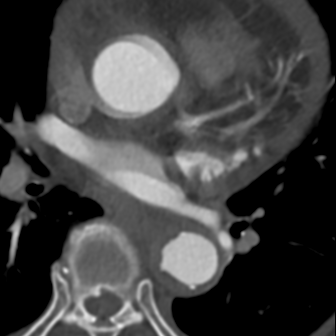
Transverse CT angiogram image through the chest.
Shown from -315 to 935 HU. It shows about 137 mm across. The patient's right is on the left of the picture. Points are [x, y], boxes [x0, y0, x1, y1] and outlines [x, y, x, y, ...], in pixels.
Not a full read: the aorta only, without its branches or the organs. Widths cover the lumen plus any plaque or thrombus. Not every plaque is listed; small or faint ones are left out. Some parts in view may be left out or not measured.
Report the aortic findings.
Proximal ascending aorta: [93, 35, 179, 116]
- finding: single lumen, without aneurysm or stenosis
- size: about 34 mm across
Descending thoracic aorta: [152, 224, 220, 292]
- finding: no aneurysm, dissection or stenosis
- size: diameter about 28 mm
- contrast-filled lumen: outline [189, 232, 207, 239, 214, 246, 217, 255, 215, 272, 210, 279, 196, 285, 188, 285, 160, 267, 164, 247, 177, 237, 186, 240]
- non-calcified plaque or thrombus: outline [170, 224, 195, 224, 209, 236, 205, 238, 190, 231, 179, 231, 161, 250, 159, 267, 187, 285, 186, 292, 170, 290, 152, 270, 152, 246, 157, 236], on the right side, about 80 HU